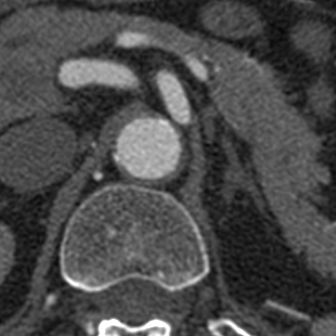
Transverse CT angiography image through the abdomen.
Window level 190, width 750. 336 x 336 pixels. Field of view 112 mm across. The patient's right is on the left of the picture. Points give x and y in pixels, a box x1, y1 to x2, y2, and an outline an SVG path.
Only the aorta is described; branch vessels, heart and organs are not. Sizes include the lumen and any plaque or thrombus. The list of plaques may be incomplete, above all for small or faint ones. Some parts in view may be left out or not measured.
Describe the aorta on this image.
Abdominal aorta x1=114 y1=107 x2=190 y2=185: wider than usual, measuring 29 by 24 mm. Patent lumen: outline M137 117L167 119L174 128L180 152L173 171L153 179L137 177L116 160L118 136L124 126Z, near 310 HU. Non-calcified wall material: outline M181 151L186 152L182 170L171 181L153 185L155 178L175 171Z, on the left posterior side.